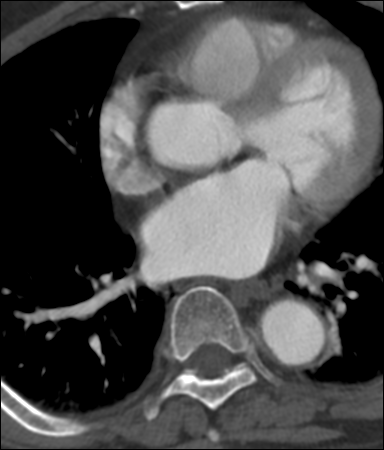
CT angiogram of the chest, axial slice.
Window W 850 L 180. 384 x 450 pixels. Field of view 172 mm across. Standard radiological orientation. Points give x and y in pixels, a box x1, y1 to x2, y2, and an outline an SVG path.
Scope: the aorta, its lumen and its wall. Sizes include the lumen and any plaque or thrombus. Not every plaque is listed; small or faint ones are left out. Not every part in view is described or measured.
FINDINGS
Descending aorta outline M282 297L305 300L320 312L326 323L323 345L317 357L306 365H284L268 357L255 341V330L261 311Z: mildly dilated, about 31 mm across. Contrast-filled lumen: about 360 HU. Non-calcified plaque or thrombus: outline M257 328H260L261 339L272 351V357H268L258 347L255 341Z, on the right posterior side, about 70 HU.
Conclusion:
Mild dilatation of the descending aorta. Non-calcified plaque or thrombus.